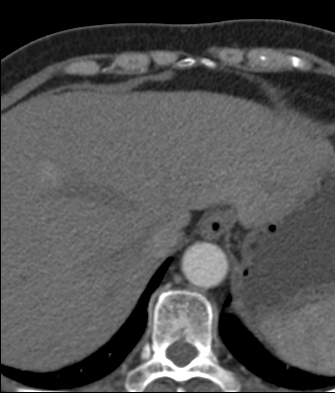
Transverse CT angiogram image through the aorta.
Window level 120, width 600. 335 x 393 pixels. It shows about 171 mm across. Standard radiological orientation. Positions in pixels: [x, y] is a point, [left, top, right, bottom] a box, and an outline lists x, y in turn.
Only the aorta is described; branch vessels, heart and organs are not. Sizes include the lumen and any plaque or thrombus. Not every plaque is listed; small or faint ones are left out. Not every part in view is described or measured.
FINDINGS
Aorta [183, 244, 226, 285]: unremarkable, about 22 mm across.
Summary:
Normal aorta here.